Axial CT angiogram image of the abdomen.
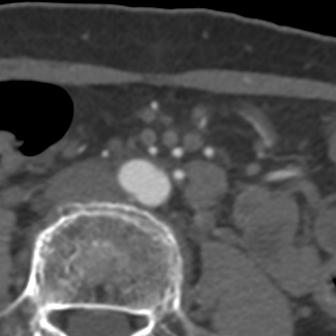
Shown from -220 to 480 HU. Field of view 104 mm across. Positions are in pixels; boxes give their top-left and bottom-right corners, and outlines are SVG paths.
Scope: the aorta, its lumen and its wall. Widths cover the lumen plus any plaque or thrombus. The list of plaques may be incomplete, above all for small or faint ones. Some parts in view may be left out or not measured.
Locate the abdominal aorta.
x1=118 y1=158 x2=169 y2=205.
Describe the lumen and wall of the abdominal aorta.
Patent lumen: about 290 HU.
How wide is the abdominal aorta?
About 13 mm wide, cut at a slant.
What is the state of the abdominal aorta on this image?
Single lumen, without aneurysm or stenosis.